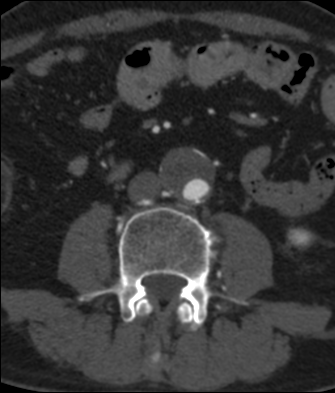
Transverse CT angiography image through the abdomen.
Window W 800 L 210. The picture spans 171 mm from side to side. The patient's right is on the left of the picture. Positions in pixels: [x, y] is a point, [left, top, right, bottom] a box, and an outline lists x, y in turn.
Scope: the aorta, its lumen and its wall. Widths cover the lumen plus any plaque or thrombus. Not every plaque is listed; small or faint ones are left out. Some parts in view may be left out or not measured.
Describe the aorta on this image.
Abdominal aorta: outline [181, 148, 198, 149, 213, 164, 214, 181, 205, 199, 200, 203, 174, 198, 162, 184, 162, 164, 171, 153]
- finding: dissection, with two lumens
- size: about 28 mm across
- true lumen: [195, 189], on the left posterior side, about 380 HU
- false lumen: [180, 168], about 30 HU